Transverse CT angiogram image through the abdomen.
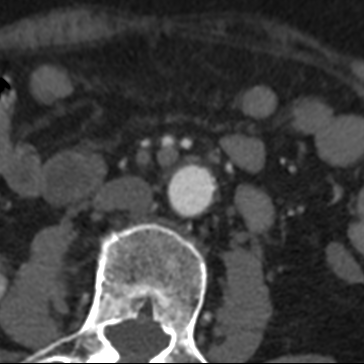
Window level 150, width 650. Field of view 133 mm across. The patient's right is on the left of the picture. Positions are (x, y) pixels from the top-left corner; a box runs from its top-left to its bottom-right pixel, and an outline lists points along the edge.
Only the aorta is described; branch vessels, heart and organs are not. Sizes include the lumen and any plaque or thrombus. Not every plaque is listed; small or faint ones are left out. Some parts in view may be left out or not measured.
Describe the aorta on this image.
Abdominal aorta (170, 168)-(213, 213): no aneurysm, dissection or stenosis, measuring 18 by 16 mm.